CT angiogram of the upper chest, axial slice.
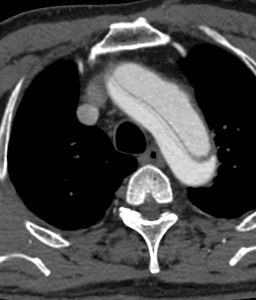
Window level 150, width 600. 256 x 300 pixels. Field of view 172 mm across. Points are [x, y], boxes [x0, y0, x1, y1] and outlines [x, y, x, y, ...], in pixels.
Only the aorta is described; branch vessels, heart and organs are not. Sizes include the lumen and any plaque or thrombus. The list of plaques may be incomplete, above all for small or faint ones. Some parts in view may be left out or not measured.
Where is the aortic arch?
Outline [122, 63, 134, 63, 163, 79, 176, 80, 192, 97, 208, 136, 210, 151, 215, 157, 213, 175, 205, 183, 199, 185, 188, 185, 183, 183, 170, 168, 153, 135, 132, 119, 113, 101, 111, 97, 112, 90, 106, 84, 105, 76, 113, 68].
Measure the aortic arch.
Cut lengthwise, about 37 mm wide.
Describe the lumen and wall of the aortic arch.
True lumen: outline [122, 63, 134, 63, 144, 67, 163, 80, 175, 84, 178, 86, 179, 90, 186, 93, 191, 106, 202, 121, 208, 136, 210, 148, 206, 156, 202, 156, 199, 160, 195, 158, 187, 150, 183, 138, 158, 116, 153, 106, 127, 88, 117, 78, 113, 70], near 300 HU. False lumen: outline [108, 73, 113, 74, 127, 89, 150, 104, 157, 116, 182, 138, 186, 150, 195, 159, 202, 162, 215, 161, 213, 175, 205, 183, 188, 185, 174, 174, 153, 135, 113, 101, 112, 94, 118, 88, 106, 84, 105, 76], near 350 HU. Non-calcified wall material: [181, 87]; [193, 103].
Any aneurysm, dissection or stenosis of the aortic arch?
Dissection.